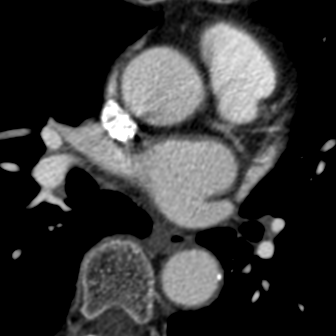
CT angiogram of the chest, axial slice.
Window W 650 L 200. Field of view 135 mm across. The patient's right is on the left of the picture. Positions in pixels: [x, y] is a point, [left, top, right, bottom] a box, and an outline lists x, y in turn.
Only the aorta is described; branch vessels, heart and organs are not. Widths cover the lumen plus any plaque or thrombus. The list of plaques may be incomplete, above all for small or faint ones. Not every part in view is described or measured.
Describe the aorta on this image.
Proximal ascending aorta [122, 48, 203, 124]: not aneurysmal, dissected or narrowed, diameter about 32 mm.
Descending thoracic aorta [162, 250, 220, 304]: no aneurysm, dissection or stenosis, about 23 mm across. Patent lumen: about 290 HU. Calcified plaque: [219, 276], on the left side.